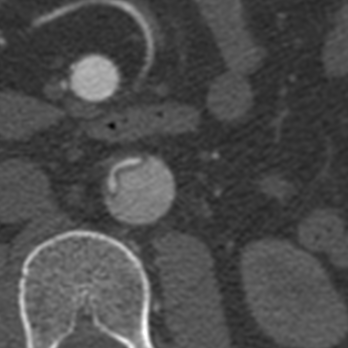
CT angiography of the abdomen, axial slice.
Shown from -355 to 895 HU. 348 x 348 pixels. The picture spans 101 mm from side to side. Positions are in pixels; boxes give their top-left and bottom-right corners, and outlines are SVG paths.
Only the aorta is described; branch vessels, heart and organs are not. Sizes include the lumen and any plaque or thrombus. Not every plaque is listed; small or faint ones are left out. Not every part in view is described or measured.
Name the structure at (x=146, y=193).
False lumen of the abdominal aorta.
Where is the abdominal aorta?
x1=106 y1=156 x2=174 y2=224.
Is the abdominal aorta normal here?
Dissection.
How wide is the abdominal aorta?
Measuring 21 by 20 mm.
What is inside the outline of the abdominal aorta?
True lumen: outline M128 156H139L142 161L118 169L115 178L119 179V189L109 192L106 178L111 166Z, along the right anterior wall, near 370 HU. False lumen: outline M148 158H157L170 171L174 184L172 201L153 222L132 224L118 219L108 204L122 185L118 175L123 168L130 170Z, near 270 HU.